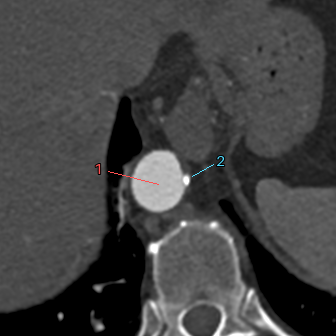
Transverse CT angiography image through the aorta.
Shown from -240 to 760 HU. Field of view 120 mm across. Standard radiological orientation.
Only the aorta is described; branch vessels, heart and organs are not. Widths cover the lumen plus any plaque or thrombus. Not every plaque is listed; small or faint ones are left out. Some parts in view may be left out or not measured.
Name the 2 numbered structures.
1. Patent lumen of the aorta.
2. Calcified plaque in the aorta.
No aneurysm, dissection or stenosis here. Atherosclerosis, with calcified and non-calcified wall material.